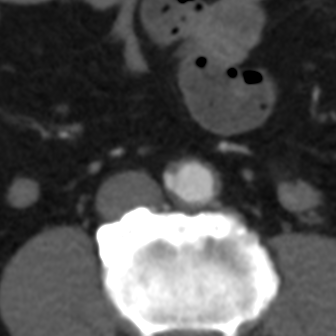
Transverse CT angiography image through the abdomen.
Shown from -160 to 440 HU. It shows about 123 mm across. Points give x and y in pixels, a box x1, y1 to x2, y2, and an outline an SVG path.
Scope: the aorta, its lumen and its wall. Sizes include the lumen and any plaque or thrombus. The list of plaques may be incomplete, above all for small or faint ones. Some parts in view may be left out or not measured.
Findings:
Abdominal aorta x1=164 y1=160 x2=220 y2=205: not aneurysmal, dissected or narrowed, measuring 21 by 17 mm. Contrast-filled lumen: (x=193, y=183). Non-calcified plaque or thrombus: (x=175, y=168), on the right anterior side.
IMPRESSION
No aneurysm, dissection or stenosis here. Atherosclerosis, with non-calcified plaque or thrombus.